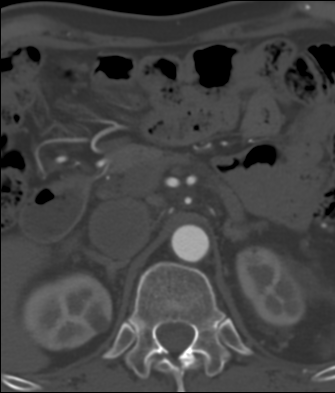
CT angiogram of the aorta, axial slice.
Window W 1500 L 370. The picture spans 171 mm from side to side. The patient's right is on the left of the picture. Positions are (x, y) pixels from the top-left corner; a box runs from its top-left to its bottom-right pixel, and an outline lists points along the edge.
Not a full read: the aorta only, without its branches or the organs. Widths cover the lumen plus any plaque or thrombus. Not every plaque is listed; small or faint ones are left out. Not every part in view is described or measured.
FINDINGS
Aorta (172, 224)-(209, 261): single lumen, without aneurysm or stenosis, measuring 20 by 19 mm.
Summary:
No aneurysm, dissection or stenosis here.